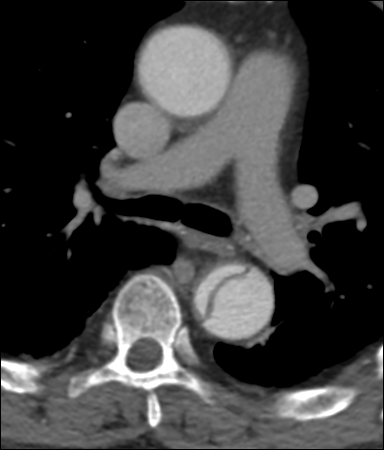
CT angiography of the chest, axial slice.
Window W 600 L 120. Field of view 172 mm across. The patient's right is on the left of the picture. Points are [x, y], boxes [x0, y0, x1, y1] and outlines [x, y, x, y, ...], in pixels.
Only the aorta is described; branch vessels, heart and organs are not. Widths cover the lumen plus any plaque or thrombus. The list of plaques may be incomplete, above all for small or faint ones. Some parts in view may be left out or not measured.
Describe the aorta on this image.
Ascending aorta outline [172, 29, 200, 32, 216, 46, 224, 60, 225, 76, 221, 95, 200, 113, 176, 113, 162, 105, 147, 87, 143, 66, 149, 45, 163, 32]: borderline in width, below aneurysm size; no dissection or stenosis, diameter about 38 mm.
Descending thoracic aorta outline [226, 266, 242, 267, 265, 281, 269, 287, 269, 314, 254, 332, 246, 335, 225, 336, 213, 332, 206, 325, 206, 319, 197, 307, 197, 292, 200, 285, 213, 272]: dissection, with two lumens, measuring 33 by 32 mm. True lumen: outline [226, 266, 239, 266, 242, 270, 224, 275, 213, 286, 207, 293, 204, 312, 201, 312, 197, 307, 198, 288, 213, 272], along the right anterior wall, about 250 HU. False lumen: outline [249, 273, 254, 273, 254, 279, 265, 281, 269, 287, 270, 308, 266, 320, 254, 332, 246, 335, 225, 336, 213, 332, 206, 325, 206, 321, 212, 318, 218, 292, 228, 282, 243, 281], along the left posterior wall, about 250 HU.
The ascending aorta is spared here and on the rest of the scan: Stanford type B.